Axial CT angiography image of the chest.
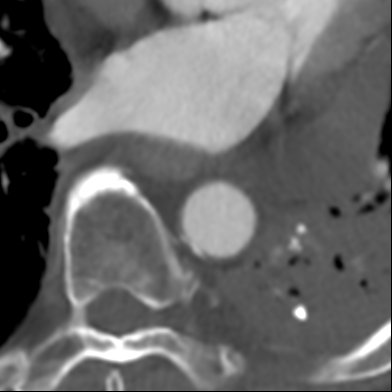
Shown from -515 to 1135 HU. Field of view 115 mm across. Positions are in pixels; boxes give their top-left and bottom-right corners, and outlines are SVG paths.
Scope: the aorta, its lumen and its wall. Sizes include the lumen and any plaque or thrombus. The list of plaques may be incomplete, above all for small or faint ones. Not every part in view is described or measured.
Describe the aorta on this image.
Descending thoracic aorta: x1=183 y1=183 x2=254 y2=254
- finding: no aneurysm, dissection or stenosis
- size: measuring 22 by 21 mm